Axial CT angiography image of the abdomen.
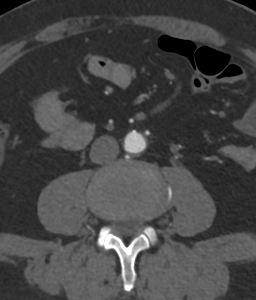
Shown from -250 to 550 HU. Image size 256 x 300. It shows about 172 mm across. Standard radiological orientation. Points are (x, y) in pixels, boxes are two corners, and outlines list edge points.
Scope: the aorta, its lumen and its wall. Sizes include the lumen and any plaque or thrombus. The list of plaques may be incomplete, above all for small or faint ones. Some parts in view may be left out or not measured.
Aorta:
Abdominal aorta (125, 132)-(145, 152): no aneurysm, dissection or stenosis, about 14 mm across.
Impression:
No aneurysm, dissection or stenosis here.